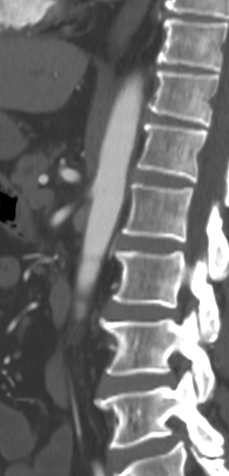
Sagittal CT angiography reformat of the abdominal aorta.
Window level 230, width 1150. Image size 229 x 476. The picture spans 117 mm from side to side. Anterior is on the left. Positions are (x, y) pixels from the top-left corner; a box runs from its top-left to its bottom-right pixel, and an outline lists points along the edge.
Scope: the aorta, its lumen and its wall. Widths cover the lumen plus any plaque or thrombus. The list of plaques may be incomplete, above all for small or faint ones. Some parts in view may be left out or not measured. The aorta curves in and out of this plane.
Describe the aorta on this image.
Aorta from the diaphragm to the abdominal part outline (137, 75) (145, 75) (146, 83) (140, 84) (140, 104) (125, 171) (125, 191) (111, 235) (90, 283) (88, 300) (75, 302) (101, 146) (117, 99): single lumen, without aneurysm or stenosis, up to about 16 mm wide on this picture. Non-calcified plaque or thrombus: outline (88, 286) (91, 289) (87, 302) (76, 302) (75, 290) (78, 287) (87, 288); (142, 78).